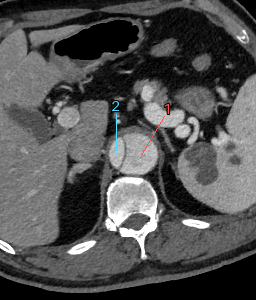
Axial CT angiography image of the aorta.
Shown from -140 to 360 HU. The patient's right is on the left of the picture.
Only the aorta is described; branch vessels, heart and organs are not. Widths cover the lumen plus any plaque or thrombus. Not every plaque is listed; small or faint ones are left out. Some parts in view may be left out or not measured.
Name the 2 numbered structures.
1. False lumen of the aorta.
2. True lumen of the aorta.
Dissection of the aorta.